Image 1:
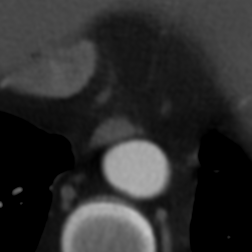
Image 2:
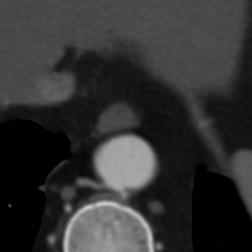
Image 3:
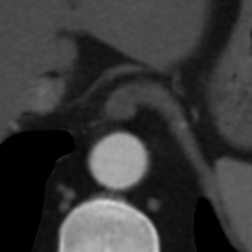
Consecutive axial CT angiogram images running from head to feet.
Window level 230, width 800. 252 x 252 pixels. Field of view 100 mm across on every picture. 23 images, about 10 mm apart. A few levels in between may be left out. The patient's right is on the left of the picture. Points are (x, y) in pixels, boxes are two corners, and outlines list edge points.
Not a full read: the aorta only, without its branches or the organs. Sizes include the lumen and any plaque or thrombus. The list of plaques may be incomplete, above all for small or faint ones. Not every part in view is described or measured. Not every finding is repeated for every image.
Image 2. Aorta (97, 137)-(152, 190): no aneurysm, dissection or stenosis, 23 x 21 mm.
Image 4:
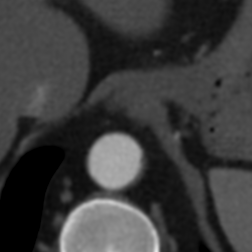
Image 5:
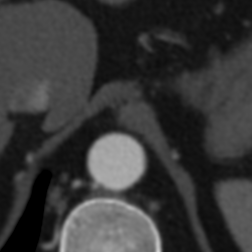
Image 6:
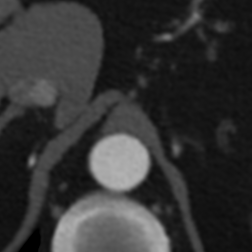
Image 4. Aorta (89, 135)-(140, 187): no aneurysm, dissection or stenosis, diameter about 21 mm.
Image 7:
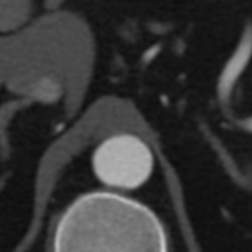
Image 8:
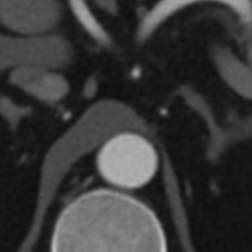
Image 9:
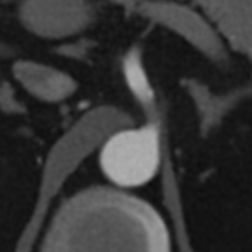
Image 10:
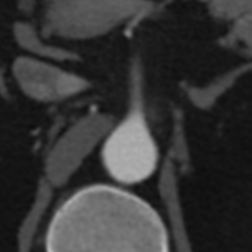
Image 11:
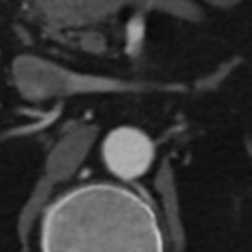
Image 11. Abdominal aorta (104, 129)-(152, 176): not aneurysmal, dissected or narrowed, diameter about 19 mm.
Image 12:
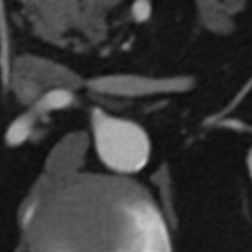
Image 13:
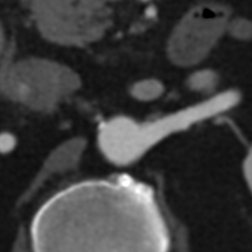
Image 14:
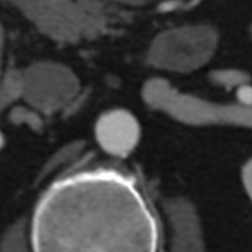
Image 13. Abdominal aorta (99, 117)-(147, 163): not aneurysmal, dissected or narrowed, diameter about 19 mm.
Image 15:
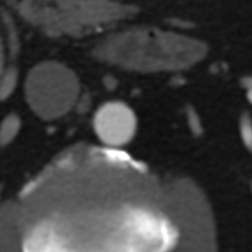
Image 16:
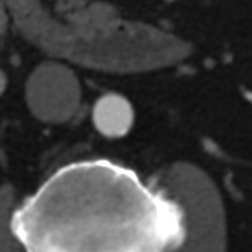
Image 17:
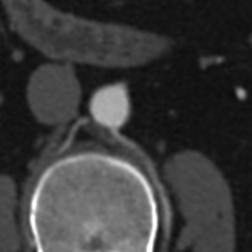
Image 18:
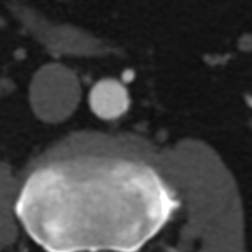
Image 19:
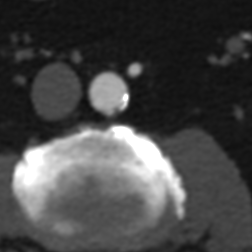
Image 19. Abdominal aorta (91, 73)-(127, 111): single lumen, without aneurysm or stenosis, measuring 16 by 14 mm. Calcified plaque: (125, 97), along the left wall.
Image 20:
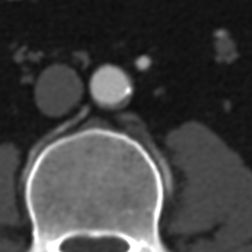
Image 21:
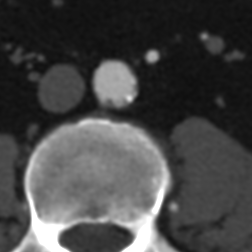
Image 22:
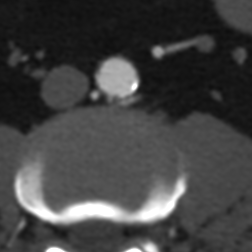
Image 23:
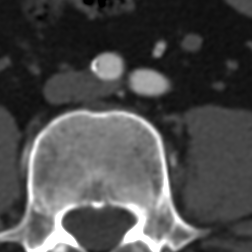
Image 22. Abdominal aorta (99, 59)-(139, 102): not aneurysmal, dissected or narrowed, 18 x 15 mm. Calcified plaque: (134, 86), along the left posterior wall.
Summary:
No aneurysm, dissection or stenosis on these images. Atherosclerosis, with aortic wall calcification.